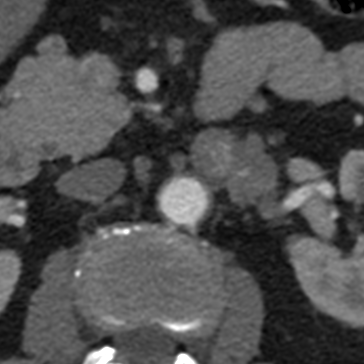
Transverse CT angiogram image through the abdomen.
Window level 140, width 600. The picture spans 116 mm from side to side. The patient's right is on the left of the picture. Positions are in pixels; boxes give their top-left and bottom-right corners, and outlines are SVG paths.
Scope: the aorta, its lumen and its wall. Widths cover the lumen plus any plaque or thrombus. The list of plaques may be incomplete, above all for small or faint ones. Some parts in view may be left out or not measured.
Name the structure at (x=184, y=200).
Lumen of the abdominal aorta.
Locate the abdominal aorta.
x1=159 y1=177 x2=206 y2=225.
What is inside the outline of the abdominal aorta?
Lumen: about 270 HU.
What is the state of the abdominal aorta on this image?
Single lumen, without aneurysm or stenosis.
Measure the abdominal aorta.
16 x 15 mm.